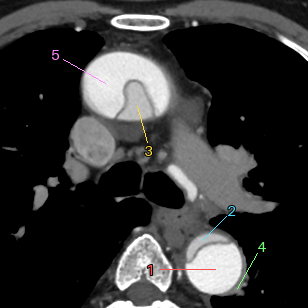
Axial CT angiogram image of the chest.
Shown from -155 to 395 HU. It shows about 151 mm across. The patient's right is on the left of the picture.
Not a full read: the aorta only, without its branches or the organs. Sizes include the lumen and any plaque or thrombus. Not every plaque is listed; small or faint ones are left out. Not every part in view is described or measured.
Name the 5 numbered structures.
1. False lumen of the descending thoracic aorta.
2. True lumen of the descending thoracic aorta.
3. True lumen of the ascending aorta.
4. Non-calcified plaque or thrombus in the descending thoracic aorta.
5. False lumen of the ascending aorta.
Dissection of the ascending aorta and descending thoracic aorta. Stanford type A dissection, since it involves the ascending aorta.